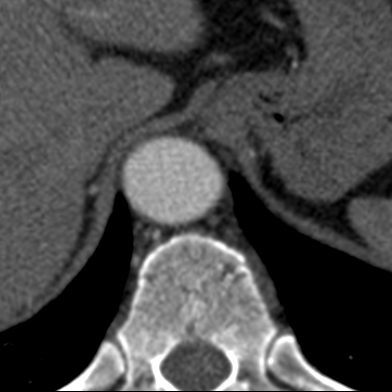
Axial CT angiography image of the aorta.
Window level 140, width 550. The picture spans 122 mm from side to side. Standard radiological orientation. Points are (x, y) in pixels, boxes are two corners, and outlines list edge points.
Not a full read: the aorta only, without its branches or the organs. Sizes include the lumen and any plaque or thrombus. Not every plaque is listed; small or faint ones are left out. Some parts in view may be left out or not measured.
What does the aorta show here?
Aorta (126, 140)-(220, 221): not aneurysmal, dissected or narrowed, 29 x 25 mm.